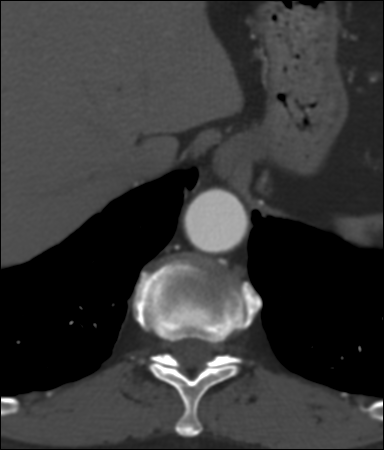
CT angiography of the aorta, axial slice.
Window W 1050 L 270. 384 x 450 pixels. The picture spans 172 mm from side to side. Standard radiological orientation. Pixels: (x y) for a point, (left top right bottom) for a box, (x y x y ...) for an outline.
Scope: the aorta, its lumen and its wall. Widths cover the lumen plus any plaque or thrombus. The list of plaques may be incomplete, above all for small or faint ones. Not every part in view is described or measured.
Findings:
Aorta (185 189 248 252): no aneurysm, dissection or stenosis, about 29 mm across.
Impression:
No aneurysm, dissection or stenosis here.